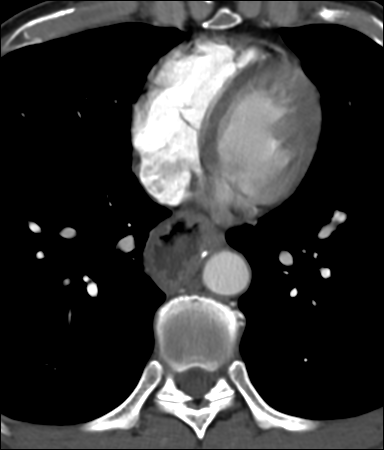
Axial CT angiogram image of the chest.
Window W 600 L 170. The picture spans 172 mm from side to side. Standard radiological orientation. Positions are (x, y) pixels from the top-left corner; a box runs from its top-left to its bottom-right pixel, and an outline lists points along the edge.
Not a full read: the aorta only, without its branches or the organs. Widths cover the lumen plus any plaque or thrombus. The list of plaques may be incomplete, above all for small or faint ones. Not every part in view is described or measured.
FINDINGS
Descending thoracic aorta (204, 252)-(248, 294): single lumen, without aneurysm or stenosis, measuring 20 by 19 mm. Contrast-filled lumen: about 300 HU.
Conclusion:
No aneurysm, dissection or stenosis here.